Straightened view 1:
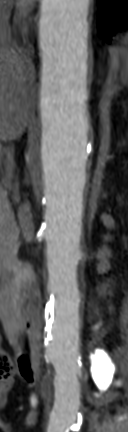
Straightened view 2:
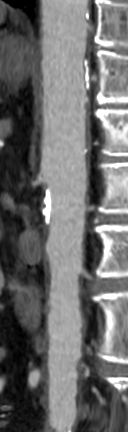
CT angiogram: the aorta straightened along its center line, two perpendicular views.
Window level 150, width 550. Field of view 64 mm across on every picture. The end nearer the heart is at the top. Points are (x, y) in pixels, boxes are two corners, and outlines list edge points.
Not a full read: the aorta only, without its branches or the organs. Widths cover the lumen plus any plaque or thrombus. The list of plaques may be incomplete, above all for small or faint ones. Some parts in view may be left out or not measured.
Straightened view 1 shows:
Aorta from the descending thoracic part to the abdominal part (37, 0)-(89, 431): not aneurysmal, dissected or narrowed, greatest width here about 24 mm. Non-calcified wall material: outline (51, 363) (56, 373) (52, 407) (49, 405) (50, 368) (48, 366); (78, 268). Wall calcification: (43, 226); (44, 200); (49, 324); (75, 427); (79, 362); (88, 148).
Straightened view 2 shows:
Aorta from the descending thoracic part to the abdominal part (39, 0)-(88, 431): single lumen, without aneurysm or stenosis, greatest width here about 22 mm. Wall calcification: (47, 200); (87, 16); (87, 77).
Impression:
No aneurysm, dissection or stenosis here. Atherosclerosis, with calcified and non-calcified wall material.